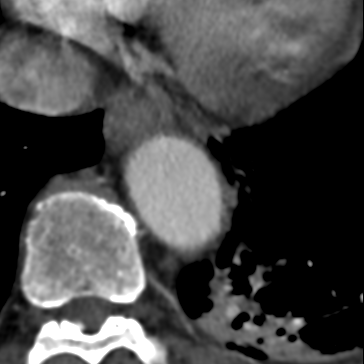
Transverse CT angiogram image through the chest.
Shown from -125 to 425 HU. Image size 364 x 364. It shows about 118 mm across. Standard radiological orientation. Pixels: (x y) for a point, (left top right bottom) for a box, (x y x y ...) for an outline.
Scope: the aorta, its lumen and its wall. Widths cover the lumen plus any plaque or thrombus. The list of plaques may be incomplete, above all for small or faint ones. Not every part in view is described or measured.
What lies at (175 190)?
Patent lumen of the descending aorta.
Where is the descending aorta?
(125 135 231 251).
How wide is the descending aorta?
Short axis about 29 mm (oblique cut).
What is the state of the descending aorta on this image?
Not aneurysmal, dissected or narrowed.
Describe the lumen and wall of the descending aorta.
Patent lumen: about 240 HU. Non-calcified plaque or thrombus: (226 221), on the left posterior side.